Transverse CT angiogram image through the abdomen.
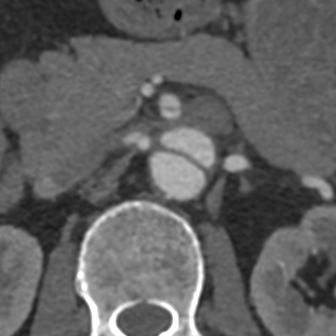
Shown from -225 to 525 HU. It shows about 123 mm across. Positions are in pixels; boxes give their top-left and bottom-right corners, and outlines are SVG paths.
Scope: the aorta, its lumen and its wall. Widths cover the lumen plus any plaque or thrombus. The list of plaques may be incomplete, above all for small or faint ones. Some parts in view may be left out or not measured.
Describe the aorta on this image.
Abdominal aorta x1=151 y1=129 x2=212 y2=197: dissection, measuring 27 by 21 mm. True lumen: outline M157 152L181 156L201 171L203 184L194 195L169 196L155 182L151 158Z, along the right posterior wall. False lumen: outline M179 129L201 132L210 141L212 162L208 166L190 153L170 148L162 142L166 132Z, along the left anterior wall, about 270 HU.